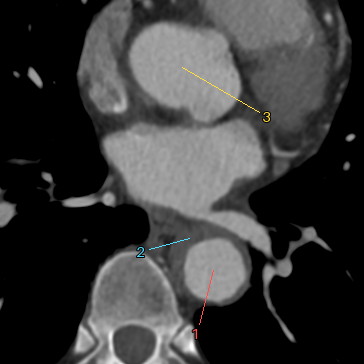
Axial CT angiogram image of the chest.
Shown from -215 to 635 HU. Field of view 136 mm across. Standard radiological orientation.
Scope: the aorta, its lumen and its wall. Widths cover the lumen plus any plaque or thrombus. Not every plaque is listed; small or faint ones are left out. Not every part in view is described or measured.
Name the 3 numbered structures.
1. Lumen of the descending thoracic aorta.
2. Wall thickening in the descending thoracic aorta.
3. Lumen of the proximal ascending aorta.
Non-enhancing wall thickening of the descending thoracic aorta.